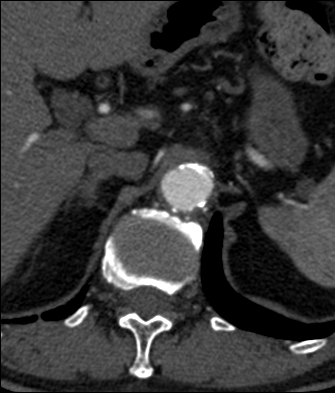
CT angiogram of the aorta, axial slice.
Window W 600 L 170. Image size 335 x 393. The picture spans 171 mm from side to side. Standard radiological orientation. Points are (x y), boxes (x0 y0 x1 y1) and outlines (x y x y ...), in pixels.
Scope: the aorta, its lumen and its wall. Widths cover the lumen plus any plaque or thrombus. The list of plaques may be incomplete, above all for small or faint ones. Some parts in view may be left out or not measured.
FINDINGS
Aorta (160 159 215 214): mild dilatation, 29 x 29 mm. Contrast-filled lumen: outline (176 169 181 174 186 174 186 170 189 169 206 178 206 174 209 173 213 184 205 199 194 203 185 211 173 206 164 196 161 187 165 175), about 280 HU. Non-calcified wall material: (175 165), on the right anterior side; (210 198), on the left posterior side. Calcified plaque: (174 210), on the right posterior side; (194 166), on the left anterior side; (201 204), on the left posterior side.
Conclusion:
Mild dilatation of the aorta. Atherosclerosis, with calcified and non-calcified wall material.